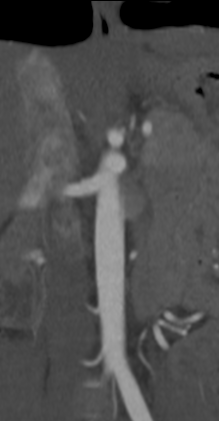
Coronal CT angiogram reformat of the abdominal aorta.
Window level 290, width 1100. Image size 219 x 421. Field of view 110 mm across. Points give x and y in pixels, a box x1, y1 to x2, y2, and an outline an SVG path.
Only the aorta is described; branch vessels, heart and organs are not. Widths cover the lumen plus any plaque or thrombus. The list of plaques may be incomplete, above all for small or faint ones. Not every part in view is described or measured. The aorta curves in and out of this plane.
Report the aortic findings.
Abdominal aorta: outline M107 153H120L125 160L124 167L117 176V189L124 211L123 356L133 379H116L114 373L106 369V363L101 354L102 323L97 309L98 288L94 243L97 193L93 191V176L99 171Z
- finding: unremarkable
- size: only partly in this plane